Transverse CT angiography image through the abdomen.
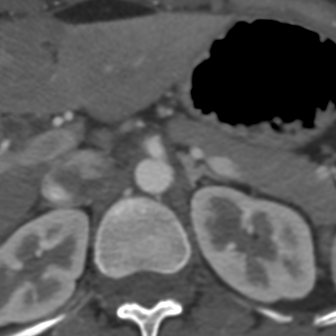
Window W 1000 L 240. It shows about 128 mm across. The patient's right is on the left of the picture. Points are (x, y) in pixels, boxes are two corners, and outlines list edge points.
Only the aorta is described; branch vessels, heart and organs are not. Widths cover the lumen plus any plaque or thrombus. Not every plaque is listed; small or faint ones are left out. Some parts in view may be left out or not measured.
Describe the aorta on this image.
Abdominal aorta (136, 145)-(172, 192): unremarkable, about 14 mm wide, cut at a slant.